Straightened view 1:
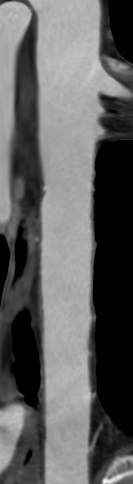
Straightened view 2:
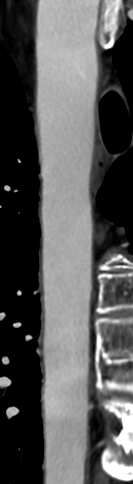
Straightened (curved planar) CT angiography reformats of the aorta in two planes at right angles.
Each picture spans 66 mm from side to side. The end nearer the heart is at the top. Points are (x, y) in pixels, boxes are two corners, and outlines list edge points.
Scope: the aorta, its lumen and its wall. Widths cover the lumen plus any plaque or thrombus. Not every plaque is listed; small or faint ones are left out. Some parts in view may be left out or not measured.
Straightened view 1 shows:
Aorta from the ascending part to the descending thoracic part (29, 0)-(105, 483): single lumen, without aneurysm or stenosis, up to about 32 mm wide on this picture.
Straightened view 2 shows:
Aorta from the ascending part to the descending thoracic part (36, 0)-(99, 483): single lumen, without aneurysm or stenosis, up to about 30 mm wide on this picture.
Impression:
No aneurysm, dissection or stenosis here.